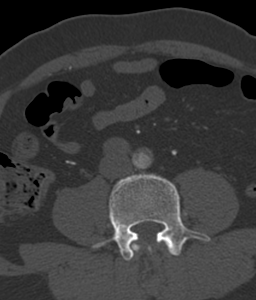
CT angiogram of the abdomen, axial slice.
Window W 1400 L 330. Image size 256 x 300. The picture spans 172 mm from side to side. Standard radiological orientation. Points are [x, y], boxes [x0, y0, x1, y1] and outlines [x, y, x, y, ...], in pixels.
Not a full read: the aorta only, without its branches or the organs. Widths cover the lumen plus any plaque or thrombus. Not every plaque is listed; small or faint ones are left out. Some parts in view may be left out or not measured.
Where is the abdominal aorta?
Outline [139, 148, 145, 148, 151, 154, 150, 163, 144, 168, 139, 168, 133, 163, 133, 152].
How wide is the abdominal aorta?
14 x 13 mm.
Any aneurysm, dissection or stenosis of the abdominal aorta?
Dissected segment.
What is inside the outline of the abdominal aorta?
True lumen: outline [139, 153, 143, 156, 147, 155, 150, 158, 150, 163, 144, 168, 139, 168, 133, 163, 133, 155, 136, 154, 137, 157], near 240 HU. Non-calcified plaque or thrombus: [146, 151], along the anterior wall.